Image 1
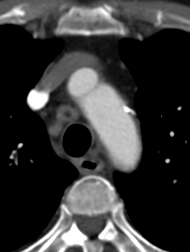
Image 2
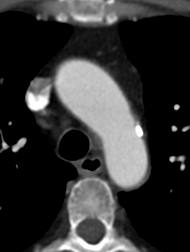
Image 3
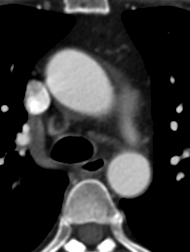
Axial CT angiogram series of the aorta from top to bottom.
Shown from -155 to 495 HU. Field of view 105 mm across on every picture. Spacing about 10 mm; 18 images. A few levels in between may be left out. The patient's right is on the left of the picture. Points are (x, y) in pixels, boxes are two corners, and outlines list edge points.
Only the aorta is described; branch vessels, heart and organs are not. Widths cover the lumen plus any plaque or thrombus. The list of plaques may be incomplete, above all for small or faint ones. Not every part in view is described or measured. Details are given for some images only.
Image 2. Aortic arch outline (71, 61) (83, 61) (103, 71) (121, 93) (128, 107) (129, 116) (143, 131) (141, 141) (144, 146) (146, 164) (143, 175) (134, 184) (122, 185) (113, 179) (107, 164) (104, 140) (96, 130) (62, 100) (56, 87) (56, 77) (60, 68): not aneurysmal, dissected or narrowed, cut lengthwise, about 28 mm wide. Wall calcification: (139, 131).
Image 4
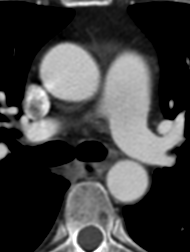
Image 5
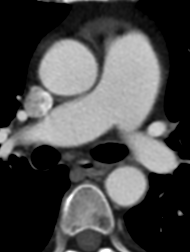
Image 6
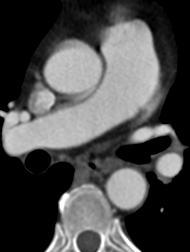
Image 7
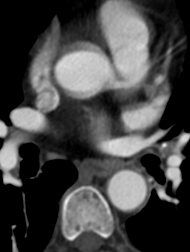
Image 5. Ascending aorta (41, 42)-(95, 93): not aneurysmal, dissected or narrowed, 31 x 29 mm. Descending thoracic aorta (107, 168)-(144, 203): single lumen, without aneurysm or stenosis, 21 x 20 mm.
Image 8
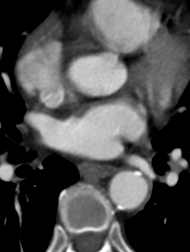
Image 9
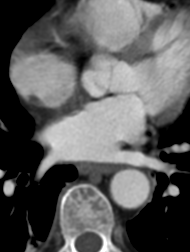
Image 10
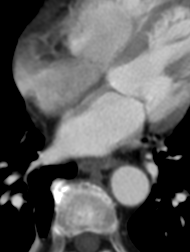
Image 9. Descending thoracic aorta (112, 171)-(147, 206): no aneurysm, dissection or stenosis, measuring 20 by 20 mm.
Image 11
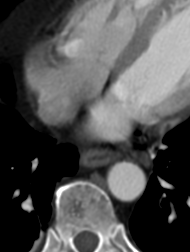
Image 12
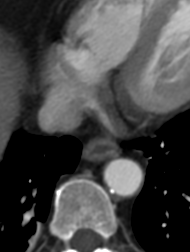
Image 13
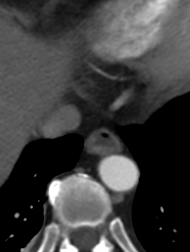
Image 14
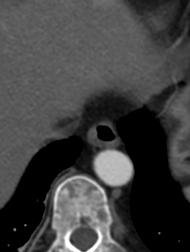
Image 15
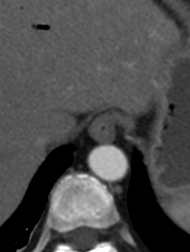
Image 14. Descending thoracic aorta (96, 151)-(130, 184): single lumen, without aneurysm or stenosis, measuring 21 by 17 mm.
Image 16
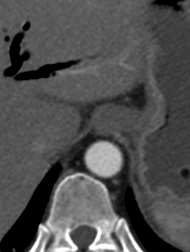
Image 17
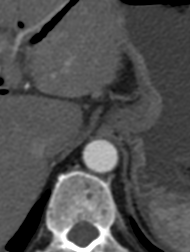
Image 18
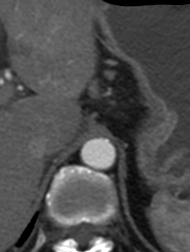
Image 17. Aorta (84, 141)-(115, 170): no aneurysm, dissection or stenosis, diameter about 17 mm.
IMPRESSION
No aneurysm, dissection or stenosis on these images. Atherosclerosis, with calcified and non-calcified wall material.